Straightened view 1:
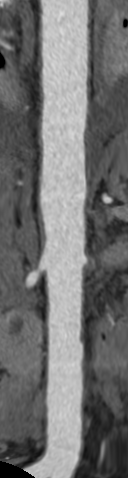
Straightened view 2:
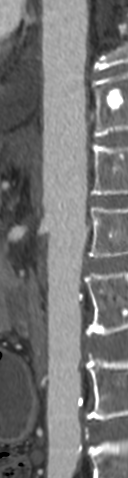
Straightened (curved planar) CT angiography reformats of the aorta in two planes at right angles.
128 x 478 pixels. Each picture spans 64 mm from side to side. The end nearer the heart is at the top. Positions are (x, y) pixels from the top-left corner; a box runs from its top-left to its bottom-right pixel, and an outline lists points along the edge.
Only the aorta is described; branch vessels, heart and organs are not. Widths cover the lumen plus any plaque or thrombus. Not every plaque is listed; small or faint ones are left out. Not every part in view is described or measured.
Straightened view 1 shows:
Aorta from the descending thoracic part to the abdominal part (39, 0)-(91, 477): not aneurysmal, dissected or narrowed, up to about 24 mm wide on this picture. Non-calcified plaque or thrombus: (41, 105); outline (86, 122) (89, 124) (87, 154) (83, 149) (83, 131); outline (86, 188) (89, 190) (91, 213) (87, 232) (84, 231) (82, 215).
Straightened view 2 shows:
Aorta from the descending thoracic part to the abdominal part (38, 0)-(91, 477): no aneurysm, dissection or stenosis, greatest width here about 24 mm. Non-calcified plaque or thrombus: (41, 106); (87, 224). Calcified plaque: (80, 296); (80, 402); (80, 448).
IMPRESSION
No aneurysm, dissection or stenosis here. Atherosclerosis, with calcified plaque and non-calcified plaque or thrombus.